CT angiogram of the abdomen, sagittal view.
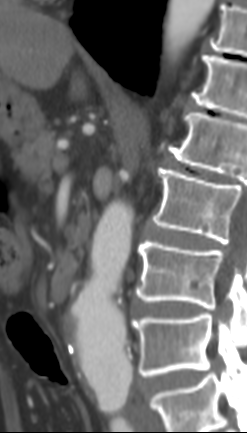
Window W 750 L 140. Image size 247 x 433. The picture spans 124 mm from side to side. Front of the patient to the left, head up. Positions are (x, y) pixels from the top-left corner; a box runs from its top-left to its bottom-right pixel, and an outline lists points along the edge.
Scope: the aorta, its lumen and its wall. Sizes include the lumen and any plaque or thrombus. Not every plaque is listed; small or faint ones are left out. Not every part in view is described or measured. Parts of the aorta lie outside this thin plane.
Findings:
Descending thoracic aorta (163, 0)-(213, 47): single lumen, without aneurysm or stenosis, only partly in this plane. Non-calcified plaque or thrombus: (166, 42).
Abdominal aorta (92, 203)-(131, 274): single lumen, without aneurysm or stenosis, greatest width here about 18 mm.
Abdominal aorta (64, 273)-(135, 402): aneurysmal dilatation, greatest width here about 30 mm. Patent lumen: outline (94, 273) (120, 276) (111, 300) (123, 316) (127, 341) (123, 349) (131, 366) (131, 381) (124, 402) (99, 402) (96, 391) (89, 384) (81, 367) (75, 336) (78, 329) (77, 318) (71, 311) (71, 307). Non-calcified plaque or thrombus: (70, 326); (76, 363); (92, 394). Calcified plaque: (70, 349).
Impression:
Aneurysm of the abdominal aorta. Calcified plaque and non-calcified plaque or thrombus.